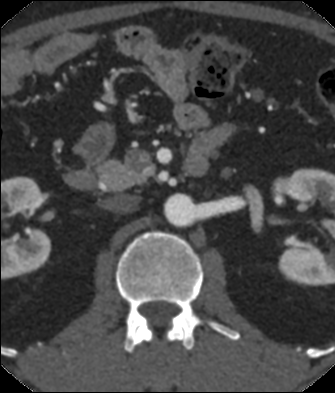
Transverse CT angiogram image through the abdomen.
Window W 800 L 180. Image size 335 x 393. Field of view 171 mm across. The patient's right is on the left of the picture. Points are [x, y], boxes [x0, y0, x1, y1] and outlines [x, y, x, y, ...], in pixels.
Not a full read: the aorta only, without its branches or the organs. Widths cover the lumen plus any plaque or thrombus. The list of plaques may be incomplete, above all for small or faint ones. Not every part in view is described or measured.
Findings:
Abdominal aorta [165, 194, 201, 226]: unremarkable, measuring 19 by 16 mm. Patent lumen: near 380 HU.
Conclusion:
Normal aorta here.